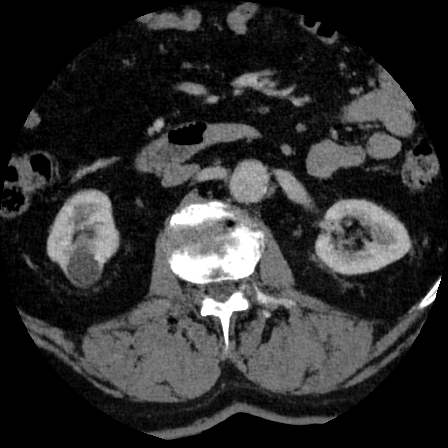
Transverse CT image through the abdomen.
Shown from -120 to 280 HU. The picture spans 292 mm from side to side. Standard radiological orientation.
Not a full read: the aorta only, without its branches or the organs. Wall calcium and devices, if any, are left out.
The image passes through the abdominal aorta.
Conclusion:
Venous phase. Attenuation in the aorta is near 120 HU. No significant aortic disease.